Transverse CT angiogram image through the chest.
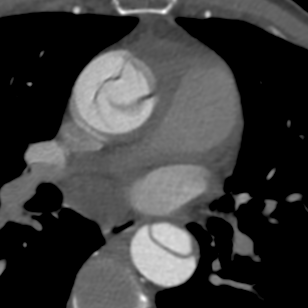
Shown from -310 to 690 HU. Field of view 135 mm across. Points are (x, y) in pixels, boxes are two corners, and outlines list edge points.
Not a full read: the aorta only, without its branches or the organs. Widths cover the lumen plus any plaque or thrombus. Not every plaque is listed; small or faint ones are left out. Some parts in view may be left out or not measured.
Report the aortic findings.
Ascending aorta outline (110, 52) (122, 52) (144, 75) (148, 92) (153, 98) (148, 116) (138, 126) (123, 132) (106, 132) (91, 126) (79, 114) (76, 106) (76, 84) (82, 72) (96, 58): dissection, about 34 mm across. True lumen: outline (128, 61) (136, 71) (144, 75) (148, 93) (126, 106) (113, 106) (122, 110) (138, 109) (150, 98) (153, 98) (153, 105) (148, 116) (138, 126) (128, 131) (116, 132) (102, 119) (102, 106) (97, 101) (97, 96) (102, 84) (115, 81) (122, 75) (122, 68), along the left posterior wall, near 400 HU. False lumen: outline (110, 52) (122, 52) (125, 64) (114, 76) (107, 77) (93, 96) (93, 101) (101, 106) (101, 119) (110, 127) (110, 132) (106, 132) (91, 126) (79, 114) (76, 106) (76, 84) (82, 72) (96, 58), on the right side, about 400 HU.
Descending thoracic aorta outline (161, 222) (184, 230) (196, 249) (195, 267) (191, 274) (180, 283) (170, 286) (154, 283) (146, 278) (131, 256) (131, 241) (136, 233) (143, 226): dissection, with two lumens, measuring 30 by 26 mm. True lumen: (172, 238), on the left anterior side. False lumen: (158, 264), on the right posterior side, near 490 HU.
Stanford type A dissection, since it involves the ascending aorta.